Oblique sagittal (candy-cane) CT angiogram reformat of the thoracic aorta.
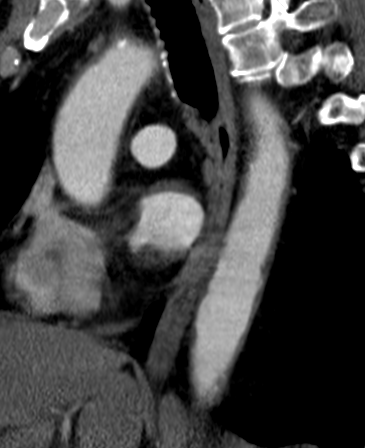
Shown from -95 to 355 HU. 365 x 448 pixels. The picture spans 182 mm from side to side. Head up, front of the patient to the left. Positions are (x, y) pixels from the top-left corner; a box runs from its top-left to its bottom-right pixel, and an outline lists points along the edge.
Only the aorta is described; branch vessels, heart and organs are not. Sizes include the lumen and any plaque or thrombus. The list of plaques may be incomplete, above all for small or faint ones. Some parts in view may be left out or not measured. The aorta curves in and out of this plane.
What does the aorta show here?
Aorta from the ascending part to the arch outline (116, 39) (143, 42) (156, 65) (122, 120) (113, 152) (116, 178) (108, 185) (108, 197) (98, 203) (81, 203) (66, 193) (69, 188) (61, 183) (54, 163) (54, 135) (60, 105) (70, 80) (98, 57) (102, 49) (112, 45) (107, 42): single lumen, without aneurysm or stenosis, greatest width here about 32 mm. Non-calcified plaque or thrombus: (74, 81). Wall calcification: (122, 44).
Descending thoracic aorta outline (243, 97) (271, 97) (266, 100) (286, 122) (288, 195) (259, 305) (248, 317) (253, 320) (219, 398) (202, 410) (190, 388) (189, 342) (196, 302) (240, 205) (253, 151) (246, 110) (251, 102): single lumen, without aneurysm or stenosis, greatest width here about 28 mm. Lumen: (226, 309), about 200 HU. Non-calcified plaque or thrombus: outline (191, 365) (195, 367) (193, 370) (199, 392) (205, 394) (208, 390) (216, 393) (217, 397) (213, 400) (212, 406) (196, 405) (193, 395) (196, 390) (192, 388) (193, 382) (188, 372); outline (232, 356) (235, 358) (228, 380) (218, 390) (215, 379) (223, 375); outline (249, 107) (256, 119) (258, 128) (256, 137) (259, 139) (255, 150) (256, 157) (252, 162) (249, 161) (249, 155) (253, 151) (249, 145) (252, 142) (249, 125) (251, 122) (246, 110).